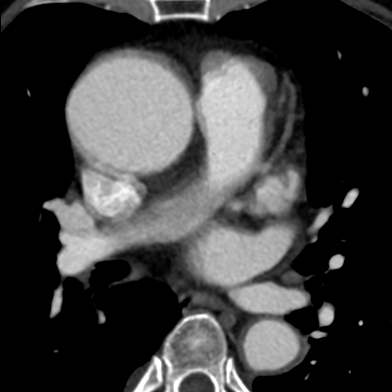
Axial CT angiography image of the chest.
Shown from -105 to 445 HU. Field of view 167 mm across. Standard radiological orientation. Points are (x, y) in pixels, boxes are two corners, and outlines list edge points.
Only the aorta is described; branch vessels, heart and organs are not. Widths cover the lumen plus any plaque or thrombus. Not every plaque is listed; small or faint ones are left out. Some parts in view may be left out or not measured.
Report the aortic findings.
Proximal ascending aorta: outline (115, 58) (138, 58) (158, 64) (183, 86) (190, 99) (190, 135) (185, 145) (172, 158) (156, 167) (128, 169) (92, 156) (85, 151) (71, 129) (68, 105) (72, 92) (95, 67)
- finding: aneurysmal
- size: short axis about 47 mm (oblique cut)
Descending thoracic aorta: outline (262, 321) (289, 324) (303, 335) (305, 349) (290, 369) (278, 373) (263, 372) (247, 360) (247, 334) (255, 324)
- finding: not aneurysmal, dissected or narrowed
- size: measuring 26 by 22 mm
- non-calcified plaque or thrombus: outline (290, 326) (294, 326) (303, 335) (305, 349) (290, 369) (273, 373) (274, 368) (282, 367) (292, 360) (298, 351) (298, 340), on the left side